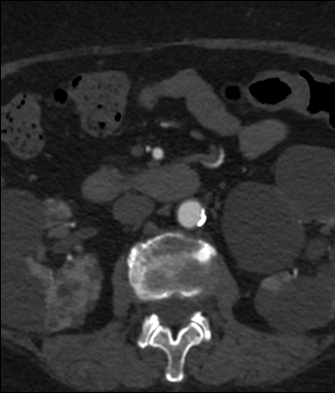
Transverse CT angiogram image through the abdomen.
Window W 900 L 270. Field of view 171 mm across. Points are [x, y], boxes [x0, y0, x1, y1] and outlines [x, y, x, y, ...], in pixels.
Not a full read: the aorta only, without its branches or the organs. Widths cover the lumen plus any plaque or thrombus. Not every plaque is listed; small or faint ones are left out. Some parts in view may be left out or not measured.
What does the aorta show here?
Abdominal aorta [178, 200, 205, 227]: not aneurysmal, dissected or narrowed, measuring 15 by 14 mm. Wall calcification: [203, 219], along the left wall.